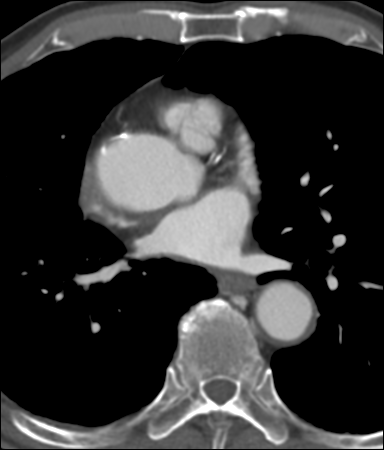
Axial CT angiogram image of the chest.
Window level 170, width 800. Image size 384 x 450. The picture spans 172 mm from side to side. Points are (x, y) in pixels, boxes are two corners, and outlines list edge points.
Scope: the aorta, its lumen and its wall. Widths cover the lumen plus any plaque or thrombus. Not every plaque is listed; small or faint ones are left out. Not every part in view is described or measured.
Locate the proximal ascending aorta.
(98, 134)-(203, 210).
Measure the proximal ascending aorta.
Short axis about 34 mm (oblique cut).
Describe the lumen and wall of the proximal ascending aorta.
Contrast-filled lumen: near 360 HU. Calcified plaque: (103, 152), along the right wall; (123, 135), along the right anterior wall.
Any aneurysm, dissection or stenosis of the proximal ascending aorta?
No dissection or stenosis seen; the true width is hard to judge on this cut.
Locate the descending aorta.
(257, 284)-(317, 345).
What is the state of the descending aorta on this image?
Single lumen, without aneurysm or stenosis.
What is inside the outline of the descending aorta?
Contrast-filled lumen: outline (273, 284) (293, 285) (309, 300) (311, 315) (305, 329) (296, 338) (280, 339) (271, 336) (258, 320) (258, 300). Non-calcified plaque or thrombus: outline (311, 300) (315, 301) (317, 308) (315, 325) (309, 334) (296, 344) (273, 344) (258, 329) (258, 325) (261, 325) (272, 338) (281, 341) (296, 339) (305, 331) (311, 319), on the left posterior side.
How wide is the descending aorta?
Measuring 28 by 27 mm.